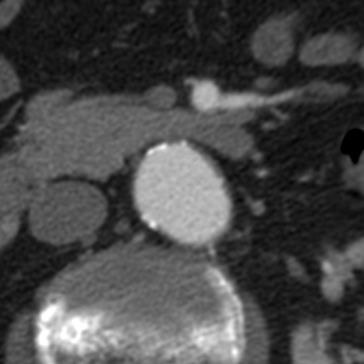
Axial CT angiogram image of the abdomen.
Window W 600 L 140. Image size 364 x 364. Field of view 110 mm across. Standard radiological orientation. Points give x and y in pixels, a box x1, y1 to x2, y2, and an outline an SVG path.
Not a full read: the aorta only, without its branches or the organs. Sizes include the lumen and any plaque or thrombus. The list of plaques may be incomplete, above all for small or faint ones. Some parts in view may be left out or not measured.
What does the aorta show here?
[{"segment": "abdominal aorta", "location": "x1=134 y1=144 x2=228 y2=242", "finding": "mildly dilated", "size": "about 26 mm wide, cut at a slant", "wall calcification": "(x=163, y=147), on the right anterior side"}]